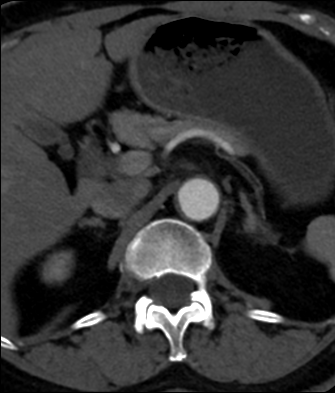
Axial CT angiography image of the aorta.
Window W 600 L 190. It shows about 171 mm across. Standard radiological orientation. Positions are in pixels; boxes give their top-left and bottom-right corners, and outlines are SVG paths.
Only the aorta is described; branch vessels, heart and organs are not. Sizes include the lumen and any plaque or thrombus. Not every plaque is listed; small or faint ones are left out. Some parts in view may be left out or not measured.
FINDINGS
Aorta outline M192 179H203L210 182L218 194L216 207L206 218L186 219L177 210L178 191Z: not aneurysmal, dissected or narrowed, about 22 mm across. Lumen: about 280 HU.
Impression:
No aneurysm, dissection or stenosis here.